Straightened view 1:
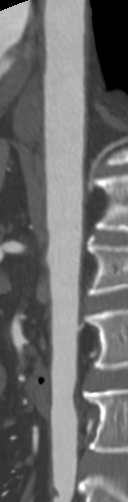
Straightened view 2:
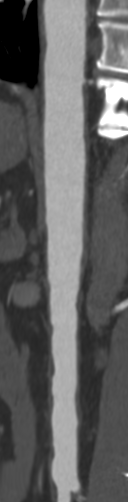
Straightened (curved planar) CT angiogram reformats of the aorta in two planes at right angles.
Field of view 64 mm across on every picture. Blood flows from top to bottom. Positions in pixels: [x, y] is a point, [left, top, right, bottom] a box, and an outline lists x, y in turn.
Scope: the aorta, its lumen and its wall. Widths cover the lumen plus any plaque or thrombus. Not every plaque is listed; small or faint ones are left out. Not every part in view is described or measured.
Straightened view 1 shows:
Aorta from the descending thoracic part to the abdominal part: [42, 0, 88, 501]
- finding: not aneurysmal, dissected or narrowed
- size: up to about 22 mm wide on this picture
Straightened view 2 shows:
Aorta from the descending thoracic part to the abdominal part: [42, 0, 88, 501]
- finding: single lumen, without aneurysm or stenosis
- size: up to about 21 mm wide on this picture
- non-calcified wall material: [79, 298]
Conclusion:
No aneurysm, dissection or stenosis here. Atherosclerosis, with non-calcified plaque or thrombus.